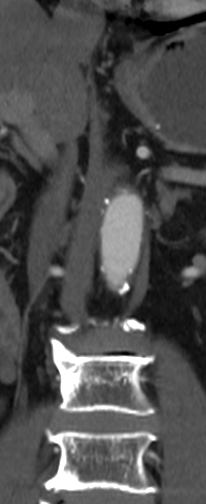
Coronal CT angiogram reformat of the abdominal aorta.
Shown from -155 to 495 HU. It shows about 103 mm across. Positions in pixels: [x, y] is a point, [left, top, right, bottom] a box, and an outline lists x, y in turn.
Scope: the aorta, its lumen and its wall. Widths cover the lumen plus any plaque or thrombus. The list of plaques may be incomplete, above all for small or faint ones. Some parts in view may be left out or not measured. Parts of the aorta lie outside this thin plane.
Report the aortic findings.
Abdominal aorta [101, 184, 142, 290]: no aneurysm, dissection or stenosis, cut off-center by this plane. Non-calcified wall material: [127, 187]. Calcified plaque: [126, 287].